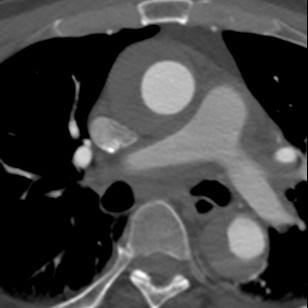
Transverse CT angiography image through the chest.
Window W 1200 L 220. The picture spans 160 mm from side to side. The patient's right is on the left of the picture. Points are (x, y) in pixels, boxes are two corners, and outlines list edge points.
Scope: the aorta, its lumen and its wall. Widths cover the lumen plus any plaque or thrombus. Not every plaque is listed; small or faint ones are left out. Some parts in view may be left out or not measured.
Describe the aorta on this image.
[{"segment": "ascending aorta", "location": "(112, 36)-(197, 132)", "finding": "non-enhancing thickening of the wall that narrows the lumen", "size": "measuring 53 by 40 mm", "contrast-filled lumen": "outline (163, 60) (172, 60) (186, 66) (195, 81) (195, 90) (191, 99) (182, 110) (174, 114) (158, 114) (151, 110) (144, 103) (140, 90) (145, 71) (152, 64), on the left posterior side, 40% of the cross-section", "wall thickening": "(129, 76), on the right anterior side"},
{"segment": "descending thoracic aorta", "location": "(201, 216)-(264, 281)", "finding": "non-enhancing wall thickening beside a narrowed lumen", "size": "short axis about 32 mm (oblique cut)", "contrast-filled lumen": "outline (238, 216) (244, 216) (256, 222) (264, 236) (264, 243) (258, 253) (250, 259) (238, 258) (229, 249) (227, 229), along the left anterior wall, 40% of the cross-section, about 480 HU", "wall thickening": "outline (210, 220) (221, 220) (226, 223) (224, 242) (232, 254) (241, 260) (257, 259) (261, 263) (262, 275) (258, 279) (253, 281) (233, 280) (218, 274) (211, 267) (201, 250) (202, 231), on the right posterior side"}]